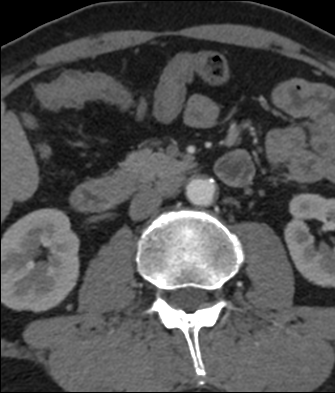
Axial CT angiography image of the abdomen.
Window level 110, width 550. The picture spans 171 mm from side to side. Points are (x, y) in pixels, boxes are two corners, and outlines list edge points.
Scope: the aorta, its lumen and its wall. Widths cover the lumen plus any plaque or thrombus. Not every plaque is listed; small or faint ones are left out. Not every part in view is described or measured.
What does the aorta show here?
Abdominal aorta: outline (194, 179) (210, 181) (213, 184) (209, 202) (195, 203) (187, 194) (187, 186)
- finding: single lumen, without aneurysm or stenosis
- size: measuring 14 by 13 mm